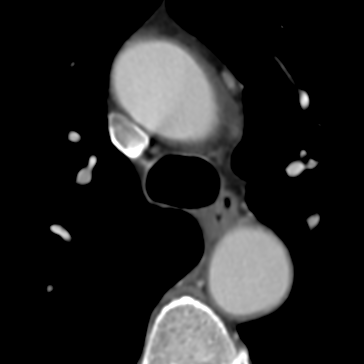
Axial CT angiogram image of the chest.
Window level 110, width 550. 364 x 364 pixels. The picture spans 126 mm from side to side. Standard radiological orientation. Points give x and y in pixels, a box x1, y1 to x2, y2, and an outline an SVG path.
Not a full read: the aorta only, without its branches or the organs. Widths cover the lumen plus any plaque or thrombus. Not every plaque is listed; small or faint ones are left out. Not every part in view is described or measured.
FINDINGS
Ascending aorta outline M150 42L176 46L203 73L211 89L214 122L202 134L173 137L149 130L121 102L115 87V68L119 58L127 50Z: not aneurysmal, dissected or narrowed, about 28 mm wide, cut at a slant.
Descending thoracic aorta outline M239 229L259 231L270 237L282 249L286 264L284 291L264 307L247 313L227 311L215 298L210 284V270L217 249L227 235Z: single lumen, without aneurysm or stenosis, 30 x 27 mm.
Summary:
No aneurysm, dissection or stenosis here.